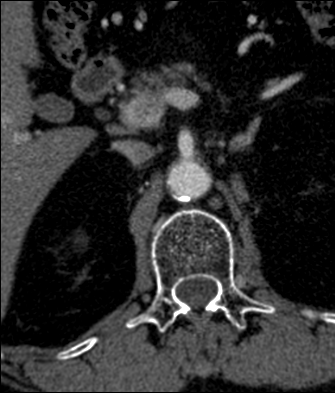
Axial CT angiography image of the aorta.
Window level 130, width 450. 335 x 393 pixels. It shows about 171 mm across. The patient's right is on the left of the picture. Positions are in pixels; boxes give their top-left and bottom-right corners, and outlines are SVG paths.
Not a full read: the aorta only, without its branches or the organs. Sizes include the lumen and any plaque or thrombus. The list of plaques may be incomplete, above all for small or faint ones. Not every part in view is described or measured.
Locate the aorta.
x1=164 y1=153 x2=210 y2=201.
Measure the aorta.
Measuring 24 by 22 mm.
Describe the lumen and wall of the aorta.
Lumen: (x=197, y=180), near 220 HU. Wall calcification: (x=184, y=198), on the posterior side.
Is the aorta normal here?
Single lumen, without aneurysm or stenosis.